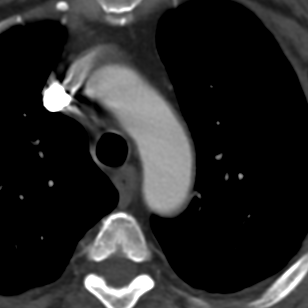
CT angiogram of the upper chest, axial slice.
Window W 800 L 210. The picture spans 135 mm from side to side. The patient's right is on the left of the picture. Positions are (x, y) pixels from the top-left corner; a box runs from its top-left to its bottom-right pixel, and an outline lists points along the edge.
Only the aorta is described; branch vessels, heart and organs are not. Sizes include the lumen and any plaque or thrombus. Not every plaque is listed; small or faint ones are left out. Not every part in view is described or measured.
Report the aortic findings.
Aortic arch outline (106, 66) (120, 66) (131, 70) (164, 101) (183, 129) (189, 144) (190, 180) (186, 196) (174, 209) (159, 212) (147, 203) (144, 192) (144, 163) (138, 144) (116, 113) (103, 100) (87, 91) (90, 77): not aneurysmal, dissected or narrowed, seen along its length, about 21 mm in width.